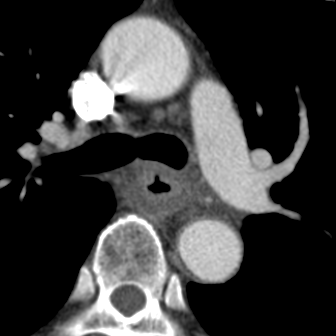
Transverse CT angiography image through the chest.
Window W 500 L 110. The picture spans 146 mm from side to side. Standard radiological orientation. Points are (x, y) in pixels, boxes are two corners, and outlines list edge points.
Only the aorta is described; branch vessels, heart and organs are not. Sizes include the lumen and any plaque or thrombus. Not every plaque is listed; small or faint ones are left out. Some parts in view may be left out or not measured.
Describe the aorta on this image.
Ascending aorta (101, 18)-(188, 99): borderline calibre; not dissected or narrowed, about 37 mm across.
Descending aorta (174, 217)-(239, 280): single lumen, without aneurysm or stenosis, 29 x 27 mm. Lumen: near 250 HU. Non-calcified wall material: (183, 266), along the right posterior wall.